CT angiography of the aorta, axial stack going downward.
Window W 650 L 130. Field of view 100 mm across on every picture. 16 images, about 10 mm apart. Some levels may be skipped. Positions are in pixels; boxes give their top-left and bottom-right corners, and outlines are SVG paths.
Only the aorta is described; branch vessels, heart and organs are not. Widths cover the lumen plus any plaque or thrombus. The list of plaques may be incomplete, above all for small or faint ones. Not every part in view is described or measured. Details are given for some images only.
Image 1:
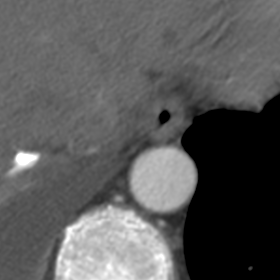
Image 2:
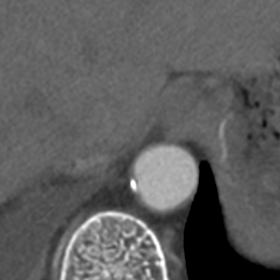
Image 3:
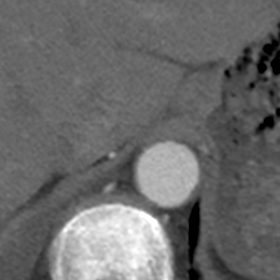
Image 3. Aorta x1=138 y1=144 x2=197 y2=205: single lumen, without aneurysm or stenosis, about 22 mm across.
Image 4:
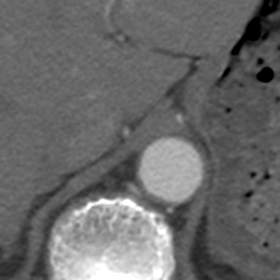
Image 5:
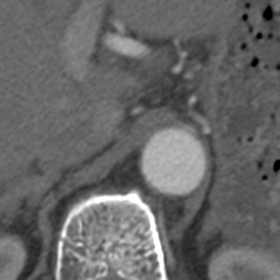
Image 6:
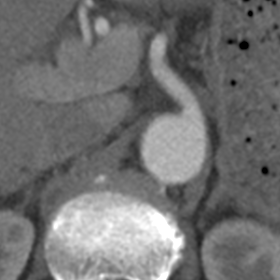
Image 6. Abdominal aorta x1=144 y1=116 x2=203 y2=182: single lumen, without aneurysm or stenosis, measuring 25 by 21 mm.
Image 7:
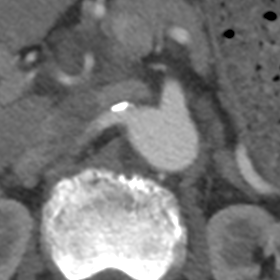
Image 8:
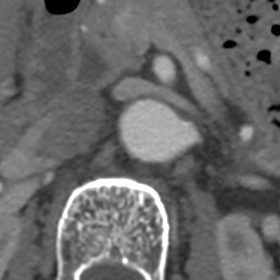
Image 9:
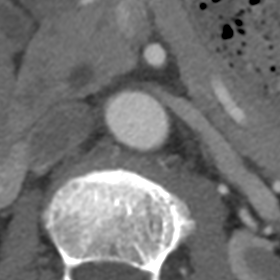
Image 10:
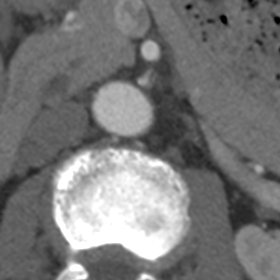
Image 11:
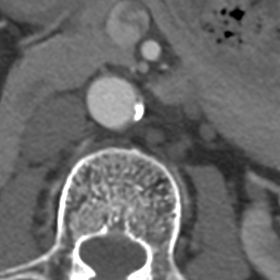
Image 8. Abdominal aorta x1=123 y1=101 x2=186 y2=160: single lumen, without aneurysm or stenosis, about 21 mm wide, cut at a slant.
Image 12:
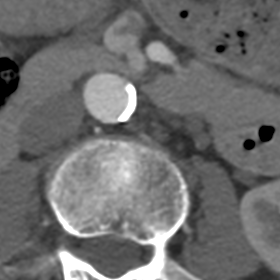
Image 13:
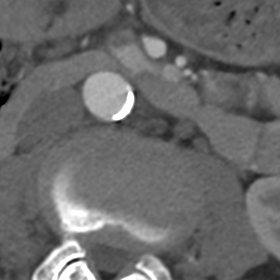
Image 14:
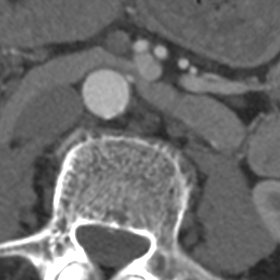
Image 14. Abdominal aorta x1=84 y1=71 x2=128 y2=116: single lumen, without aneurysm or stenosis, 16 x 16 mm.
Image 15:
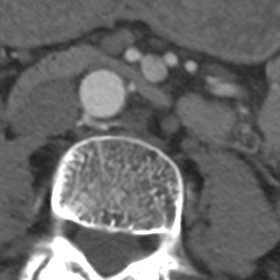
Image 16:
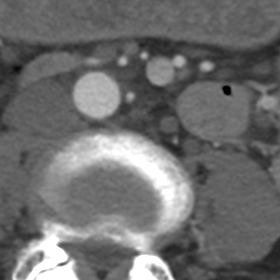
Image 16. Abdominal aorta x1=74 y1=72 x2=118 y2=116: no aneurysm, dissection or stenosis, diameter about 16 mm.
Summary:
No aneurysm, dissection or stenosis on these images. Atherosclerosis, with aortic wall calcification.